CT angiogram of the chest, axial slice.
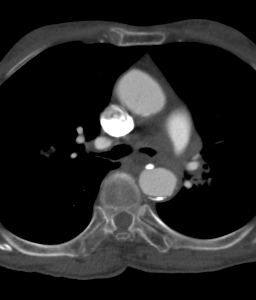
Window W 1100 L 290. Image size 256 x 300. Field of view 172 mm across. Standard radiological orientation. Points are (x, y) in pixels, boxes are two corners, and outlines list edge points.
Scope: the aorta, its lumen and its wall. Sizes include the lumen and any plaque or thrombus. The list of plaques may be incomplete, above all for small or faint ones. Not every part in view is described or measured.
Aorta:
Ascending aorta (118, 70)-(164, 116): no aneurysm, dissection or stenosis, short axis about 26 mm (oblique cut). Patent lumen: near 460 HU.
Descending aorta (140, 164)-(175, 200): single lumen, without aneurysm or stenosis, measuring 26 by 22 mm. Patent lumen: outline (161, 168) (168, 170) (175, 177) (175, 184) (172, 192) (169, 195) (154, 194) (152, 192) (145, 193) (140, 186) (141, 173) (143, 171) (160, 173), about 450 HU. Wall calcification: (150, 166), on the anterior side; (159, 198), on the posterior side.
IMPRESSION
No aneurysm, dissection or stenosis here. Atherosclerosis, with calcified plaque.